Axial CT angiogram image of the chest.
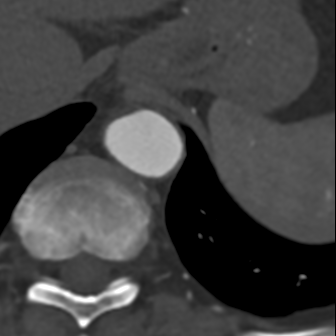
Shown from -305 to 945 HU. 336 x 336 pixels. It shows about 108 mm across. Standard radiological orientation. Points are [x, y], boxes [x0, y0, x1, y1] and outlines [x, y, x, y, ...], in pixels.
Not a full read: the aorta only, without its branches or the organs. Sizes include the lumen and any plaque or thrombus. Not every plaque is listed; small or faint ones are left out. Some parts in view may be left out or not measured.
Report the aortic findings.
Descending thoracic aorta: [102, 106, 180, 174]
- finding: no aneurysm, dissection or stenosis
- size: about 20 mm wide, cut at a slant
- non-calcified wall material: outline [123, 106, 140, 106, 142, 110, 105, 127, 104, 121], along the right anterior wall